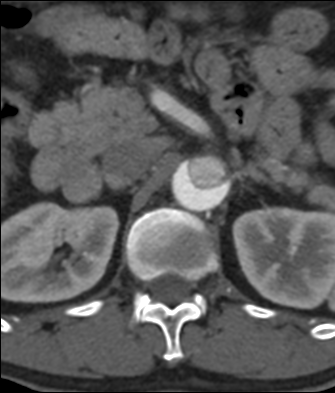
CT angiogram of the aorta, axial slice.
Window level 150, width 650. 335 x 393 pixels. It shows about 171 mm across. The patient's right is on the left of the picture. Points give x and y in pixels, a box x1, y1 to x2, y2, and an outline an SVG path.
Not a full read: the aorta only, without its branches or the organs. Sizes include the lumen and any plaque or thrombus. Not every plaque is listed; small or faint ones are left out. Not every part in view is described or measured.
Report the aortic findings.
Aorta x1=173 y1=157 x2=230 y2=210: dissection, diameter about 28 mm. True lumen: outline M202 157H207L223 170L224 175L220 177L221 183L218 186L205 188L202 185L196 186L191 181L184 161Z, along the anterior wall. False lumen: outline M179 164L186 166L190 181L201 189H213L225 181H229L230 187L227 194L208 210H189L183 207L173 193V173Z, along the right posterior wall, near 350 HU.